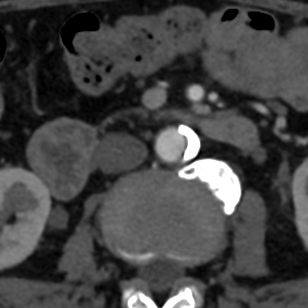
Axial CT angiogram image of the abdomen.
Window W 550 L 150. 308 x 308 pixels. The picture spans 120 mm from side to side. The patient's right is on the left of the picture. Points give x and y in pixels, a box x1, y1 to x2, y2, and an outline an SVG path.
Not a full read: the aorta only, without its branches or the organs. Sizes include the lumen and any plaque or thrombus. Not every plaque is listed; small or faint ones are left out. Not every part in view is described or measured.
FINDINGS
Abdominal aorta x1=158 y1=126 x2=198 y2=158: single lumen, without aneurysm or stenosis, short axis about 13 mm (oblique cut). Wall calcification: (x=194, y=141), along the left wall.
Conclusion:
No aneurysm, dissection or stenosis here. Atherosclerosis, with aortic wall calcification.